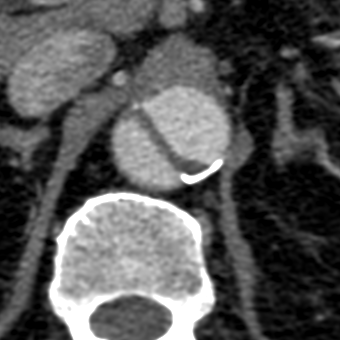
Axial CT angiogram image of the aorta.
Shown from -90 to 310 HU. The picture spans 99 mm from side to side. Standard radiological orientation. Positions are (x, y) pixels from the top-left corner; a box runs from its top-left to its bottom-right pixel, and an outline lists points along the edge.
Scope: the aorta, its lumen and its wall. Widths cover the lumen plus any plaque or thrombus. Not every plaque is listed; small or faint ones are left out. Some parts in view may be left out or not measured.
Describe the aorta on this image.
[{"segment": "aorta", "location": "(115, 86)-(229, 187)", "finding": "dissected, with a true and a false lumen", "size": "34 x 29 mm", "true lumen": "(139, 156), on the right posterior side", "false lumen": "outline (173, 86) (193, 86) (203, 91) (226, 116) (229, 142) (224, 152) (212, 152) (207, 164) (184, 159) (172, 150) (140, 105) (145, 98), on the left anterior side, near 190 HU", "wall calcification": "(188, 179), on the left posterior side"}]